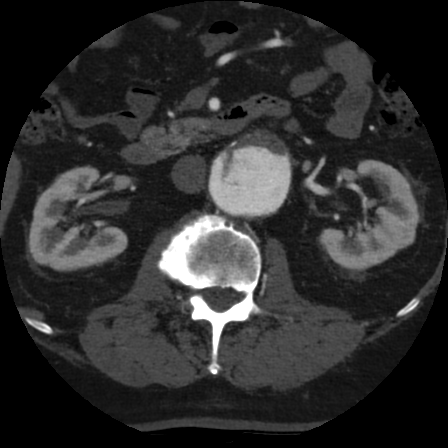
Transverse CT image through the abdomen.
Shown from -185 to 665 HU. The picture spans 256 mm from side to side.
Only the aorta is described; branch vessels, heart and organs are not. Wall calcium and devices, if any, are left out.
Aortic parts shown: abdominal aorta.
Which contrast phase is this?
Contrast-enhanced, arterial phase. The aortic blood measures about 390 HU.